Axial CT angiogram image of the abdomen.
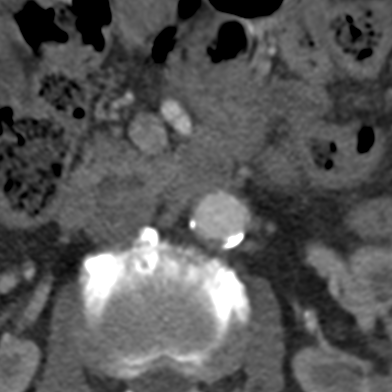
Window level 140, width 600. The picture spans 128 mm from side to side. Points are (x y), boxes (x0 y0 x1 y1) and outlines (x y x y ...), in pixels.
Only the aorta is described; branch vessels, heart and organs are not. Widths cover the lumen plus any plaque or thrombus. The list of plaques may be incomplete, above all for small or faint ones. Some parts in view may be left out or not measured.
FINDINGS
Abdominal aorta (193 192 249 249): single lumen, without aneurysm or stenosis, diameter about 18 mm. Patent lumen: (217 213), about 220 HU. Wall calcification: (234 241), along the left posterior wall.
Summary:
No aneurysm, dissection or stenosis here. Atherosclerosis, with aortic wall calcification.